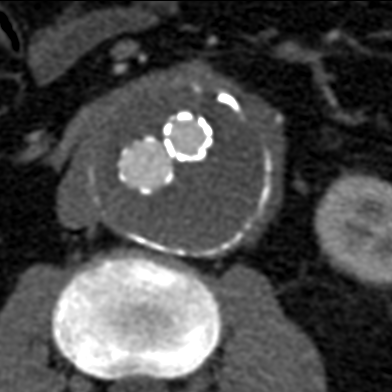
Axial CT angiography image of the abdomen.
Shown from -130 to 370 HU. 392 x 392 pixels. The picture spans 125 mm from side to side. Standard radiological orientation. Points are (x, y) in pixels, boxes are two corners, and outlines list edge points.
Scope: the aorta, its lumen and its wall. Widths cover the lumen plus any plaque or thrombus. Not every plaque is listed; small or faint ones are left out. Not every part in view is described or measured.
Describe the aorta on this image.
Abdominal aorta (89, 82)-(269, 256): aneurysm, 57 x 54 mm. Contrast-filled lumen: (146, 161), on the right side; (187, 136), on the anterior side. Non-calcified wall material: outline (170, 86) (214, 95) (259, 137) (263, 186) (255, 208) (233, 235) (216, 243) (185, 245) (160, 235) (147, 237) (121, 226) (104, 205) (98, 178) (102, 124) (134, 95), about 20 HU. Wall calcification: (141, 240), on the posterior side; (228, 99), along the left anterior wall.